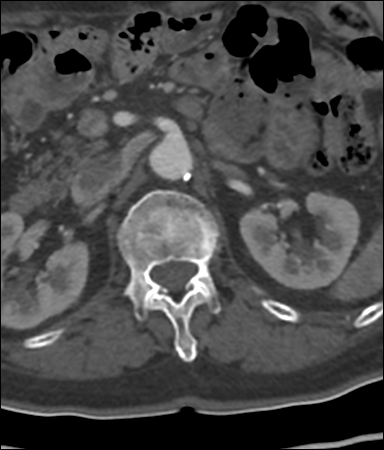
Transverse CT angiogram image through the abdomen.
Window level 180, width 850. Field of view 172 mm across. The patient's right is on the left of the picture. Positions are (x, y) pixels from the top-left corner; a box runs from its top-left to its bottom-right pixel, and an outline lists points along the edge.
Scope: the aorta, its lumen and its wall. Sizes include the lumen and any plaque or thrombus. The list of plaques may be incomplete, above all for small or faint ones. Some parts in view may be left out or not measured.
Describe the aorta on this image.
Abdominal aorta outline (176, 138) (182, 138) (186, 142) (191, 156) (191, 171) (187, 177) (163, 177) (150, 164) (150, 155) (162, 141): single lumen, without aneurysm or stenosis, about 19 mm across. Contrast-filled lumen: near 310 HU. Wall calcification: (187, 176), on the left posterior side.